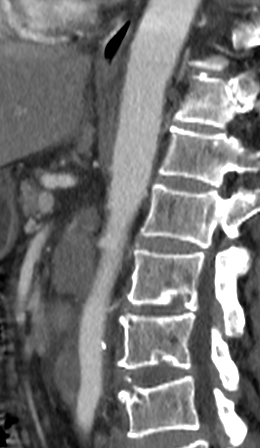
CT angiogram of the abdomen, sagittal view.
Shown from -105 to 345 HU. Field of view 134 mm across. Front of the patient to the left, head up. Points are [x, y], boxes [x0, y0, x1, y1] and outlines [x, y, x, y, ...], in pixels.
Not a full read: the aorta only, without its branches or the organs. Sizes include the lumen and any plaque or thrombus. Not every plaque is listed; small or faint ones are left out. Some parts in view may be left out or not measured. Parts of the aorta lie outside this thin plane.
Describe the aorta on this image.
Aorta from the descending thoracic part to the abdominal part outline [150, 0, 200, 0, 165, 85, 169, 94, 161, 105, 146, 193, 127, 224, 110, 286, 104, 387, 96, 404, 77, 404, 77, 321, 84, 290, 97, 278, 105, 251, 98, 242, 111, 215, 106, 205, 112, 174, 102, 171, 117, 135, 127, 50]: no aneurysm, dissection or stenosis, up to about 24 mm wide on this picture. Non-calcified wall material: outline [105, 320, 107, 320, 110, 330, 106, 335, 108, 343, 102, 338]; outline [109, 155, 112, 162, 109, 171, 105, 172, 104, 163]; outline [109, 302, 113, 305, 113, 314, 107, 317, 105, 312].